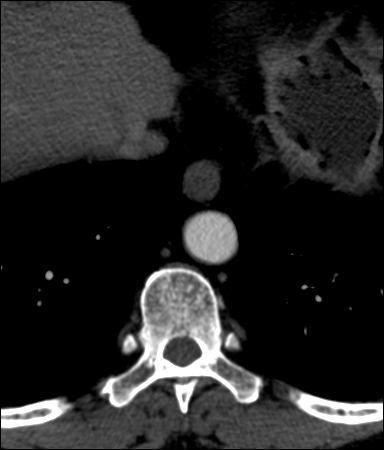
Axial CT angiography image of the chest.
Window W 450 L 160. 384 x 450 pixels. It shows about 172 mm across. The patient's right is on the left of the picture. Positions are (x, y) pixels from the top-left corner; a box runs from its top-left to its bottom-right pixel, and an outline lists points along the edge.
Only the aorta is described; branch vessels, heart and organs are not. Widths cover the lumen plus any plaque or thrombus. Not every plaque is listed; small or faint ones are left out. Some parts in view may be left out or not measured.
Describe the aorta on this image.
[{"segment": "descending aorta", "location": "(186, 213)-(234, 260)", "finding": "not aneurysmal, dissected or narrowed", "size": "diameter about 22 mm", "patent lumen": "near 230 HU"}]